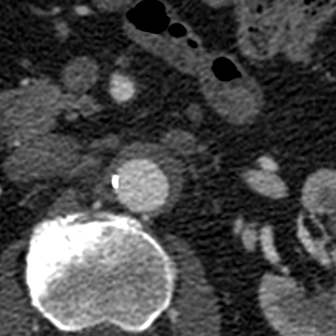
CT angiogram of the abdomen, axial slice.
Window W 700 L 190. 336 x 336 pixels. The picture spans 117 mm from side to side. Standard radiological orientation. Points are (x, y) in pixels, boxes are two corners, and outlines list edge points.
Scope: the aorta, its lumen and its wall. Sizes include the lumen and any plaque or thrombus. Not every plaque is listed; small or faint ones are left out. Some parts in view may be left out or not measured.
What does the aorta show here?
Abdominal aorta (107, 143)-(181, 217): dissection, with two lumens, about 26 mm across. True lumen: outline (131, 160) (150, 160) (166, 178) (168, 188) (164, 201) (154, 209) (135, 211) (133, 205) (129, 207) (123, 203) (115, 192) (115, 187) (122, 186) (119, 169). False lumen: (163, 160), on the left anterior side, near 60 HU. Calcified plaque: (115, 182), on the right side.